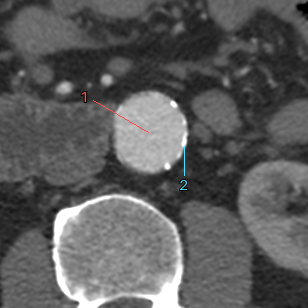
CT angiography of the abdomen, axial slice.
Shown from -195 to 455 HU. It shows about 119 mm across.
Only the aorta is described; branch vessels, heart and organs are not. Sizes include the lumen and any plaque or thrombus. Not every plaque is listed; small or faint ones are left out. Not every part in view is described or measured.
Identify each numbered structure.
1. Contrast-filled lumen of the abdominal aorta.
2. Calcified plaque in the abdominal aorta.
Aneurysm of the abdominal aorta. Aortic wall calcification.